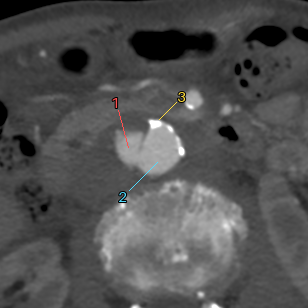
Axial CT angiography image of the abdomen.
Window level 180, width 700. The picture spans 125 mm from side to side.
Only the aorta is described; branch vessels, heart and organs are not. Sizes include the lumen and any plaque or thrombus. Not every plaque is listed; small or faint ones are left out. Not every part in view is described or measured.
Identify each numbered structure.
1. False lumen of the abdominal aorta.
2. True lumen of the abdominal aorta.
3. Calcified plaque in the abdominal aorta.
Dissection of the abdominal aorta. Aortic wall calcification.